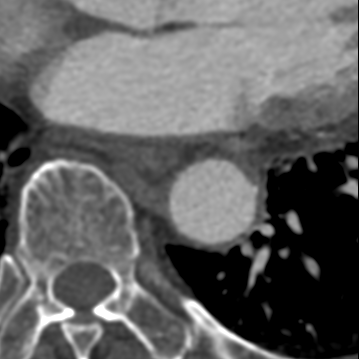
CT angiogram of the chest, axial slice.
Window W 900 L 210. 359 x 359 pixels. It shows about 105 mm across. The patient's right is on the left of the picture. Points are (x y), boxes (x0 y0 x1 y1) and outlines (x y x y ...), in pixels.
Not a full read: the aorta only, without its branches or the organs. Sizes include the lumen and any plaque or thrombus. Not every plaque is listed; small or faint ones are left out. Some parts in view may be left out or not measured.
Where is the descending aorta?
(170 161 257 243).
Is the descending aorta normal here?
No aneurysm, dissection or stenosis.
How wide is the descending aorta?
About 25 mm across.
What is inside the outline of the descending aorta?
Lumen: about 340 HU.